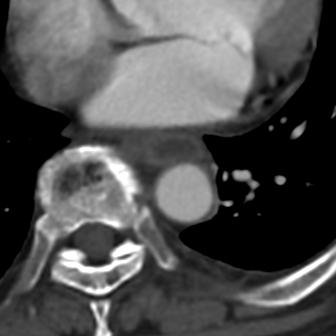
Axial CT angiography image of the chest.
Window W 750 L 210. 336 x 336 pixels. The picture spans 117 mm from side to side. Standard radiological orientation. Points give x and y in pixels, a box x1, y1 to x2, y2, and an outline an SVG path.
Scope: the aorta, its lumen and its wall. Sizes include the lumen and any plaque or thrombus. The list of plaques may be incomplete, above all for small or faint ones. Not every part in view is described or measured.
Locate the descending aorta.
x1=157 y1=164 x2=216 y2=221.
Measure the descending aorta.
Diameter about 21 mm.
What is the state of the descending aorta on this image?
Single lumen, without aneurysm or stenosis.
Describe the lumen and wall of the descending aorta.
Patent lumen: about 310 HU.